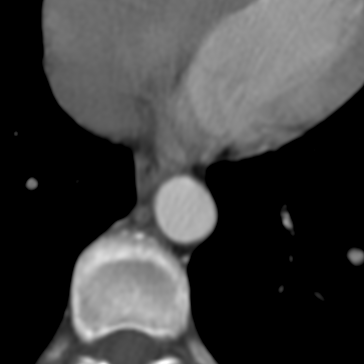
CT angiogram of the chest, axial slice.
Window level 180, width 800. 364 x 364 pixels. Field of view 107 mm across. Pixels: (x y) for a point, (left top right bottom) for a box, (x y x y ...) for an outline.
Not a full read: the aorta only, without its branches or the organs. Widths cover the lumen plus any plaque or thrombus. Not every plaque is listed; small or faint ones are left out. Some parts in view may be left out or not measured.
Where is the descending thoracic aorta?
(157 177 213 240).
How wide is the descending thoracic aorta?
19 x 16 mm.
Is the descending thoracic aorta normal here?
Not aneurysmal, dissected or narrowed.
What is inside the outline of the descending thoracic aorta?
Lumen: about 330 HU.